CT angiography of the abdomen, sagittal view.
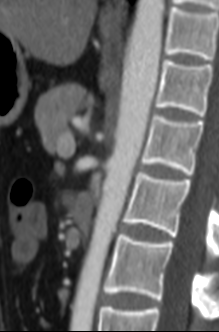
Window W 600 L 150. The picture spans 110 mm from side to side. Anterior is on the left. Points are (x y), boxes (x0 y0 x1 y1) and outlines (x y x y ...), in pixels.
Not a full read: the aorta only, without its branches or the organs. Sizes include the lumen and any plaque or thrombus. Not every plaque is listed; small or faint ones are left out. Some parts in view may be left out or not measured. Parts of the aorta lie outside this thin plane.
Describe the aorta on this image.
Aorta from the descending thoracic part to the abdominal part outline (140 0 162 0 163 5 155 88 149 105 140 150 131 171 114 231 110 233 106 247 91 315 90 330 72 330 74 305 82 270 92 243 98 210 104 195 103 184 107 176 105 165 113 154 116 144 122 78): unremarkable, greatest width here about 17 mm.